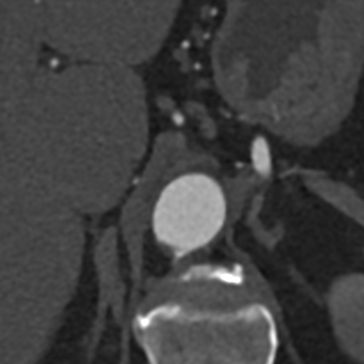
Transverse CT angiography image through the aorta.
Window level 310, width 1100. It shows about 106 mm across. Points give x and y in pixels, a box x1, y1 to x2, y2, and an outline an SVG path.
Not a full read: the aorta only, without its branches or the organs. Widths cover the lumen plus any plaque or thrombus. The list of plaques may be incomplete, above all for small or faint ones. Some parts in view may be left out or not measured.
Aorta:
Aorta outline M183 176H205L222 195V223L218 230L188 253H178L155 230V211L161 194Z: no aneurysm, dissection or stenosis, 23 x 19 mm.
IMPRESSION
No aneurysm, dissection or stenosis here.